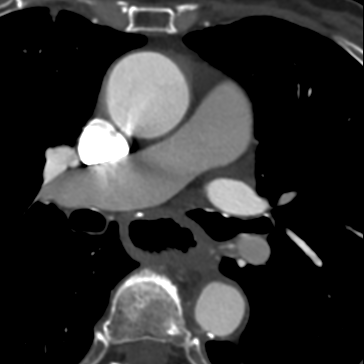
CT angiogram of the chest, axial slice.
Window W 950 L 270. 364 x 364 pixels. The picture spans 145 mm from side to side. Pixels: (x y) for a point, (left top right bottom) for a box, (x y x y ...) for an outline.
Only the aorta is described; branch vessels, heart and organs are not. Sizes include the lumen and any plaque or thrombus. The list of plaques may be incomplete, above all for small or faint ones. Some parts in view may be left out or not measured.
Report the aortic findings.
Ascending aorta: outline (139 52 154 52 166 57 177 66 187 86 187 106 182 116 175 125 158 135 145 134 116 122 107 108 107 84 114 67 124 57)
- finding: not aneurysmal, dissected or narrowed
- size: 34 x 32 mm
Descending thoracic aorta: outline (211 284 230 287 242 299 242 313 237 325 223 335 208 335 196 318 199 298)
- finding: not aneurysmal, dissected or narrowed
- size: measuring 21 by 19 mm
- lumen: near 420 HU
- calcified plaque: (211 335), on the posterior side